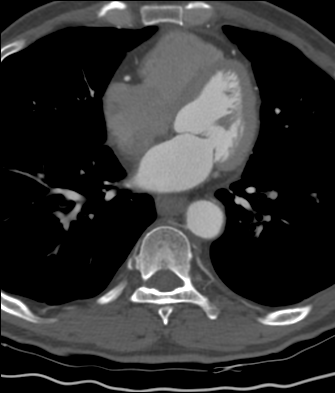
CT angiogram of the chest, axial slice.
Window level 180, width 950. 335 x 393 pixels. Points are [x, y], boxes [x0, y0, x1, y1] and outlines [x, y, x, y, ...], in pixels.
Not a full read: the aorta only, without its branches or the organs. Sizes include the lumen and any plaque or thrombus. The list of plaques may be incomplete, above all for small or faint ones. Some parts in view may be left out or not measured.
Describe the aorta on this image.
Descending thoracic aorta: [187, 201, 222, 237]
- finding: no aneurysm, dissection or stenosis